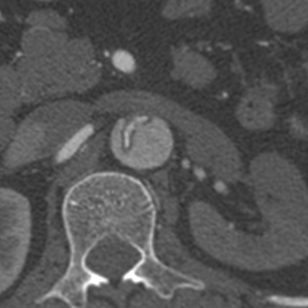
CT angiogram of the abdomen, axial slice.
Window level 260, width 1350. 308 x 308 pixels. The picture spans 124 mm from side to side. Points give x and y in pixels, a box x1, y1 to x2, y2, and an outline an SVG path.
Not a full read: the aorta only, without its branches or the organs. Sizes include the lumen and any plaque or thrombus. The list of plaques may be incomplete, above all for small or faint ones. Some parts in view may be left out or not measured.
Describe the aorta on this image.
Abdominal aorta x1=112 y1=115 x2=172 y2=168: dissection, with two lumens, measuring 25 by 22 mm. True lumen: outline M134 115H147V119L141 129L131 132L129 136L132 141L125 149L122 129Z, on the right anterior side. False lumen: (x=145, y=152), around most of the circumference, about 280 HU.